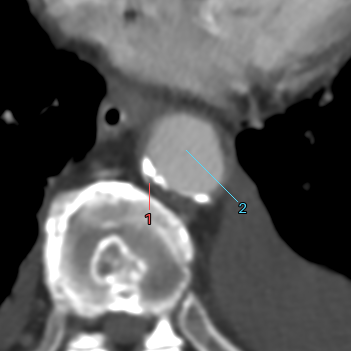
Axial CT angiogram image of the chest.
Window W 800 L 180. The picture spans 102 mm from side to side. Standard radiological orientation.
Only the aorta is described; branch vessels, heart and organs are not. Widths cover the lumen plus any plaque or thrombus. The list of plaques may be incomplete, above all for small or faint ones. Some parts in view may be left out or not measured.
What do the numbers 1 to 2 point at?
1. Wall calcification in the descending thoracic aorta.
2. Patent lumen of the descending thoracic aorta.
No aneurysm, dissection or stenosis here. Calcified plaque and non-calcified plaque or thrombus.